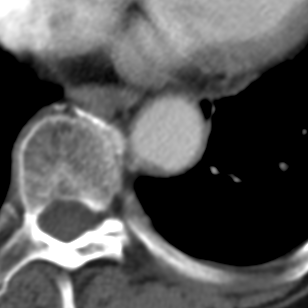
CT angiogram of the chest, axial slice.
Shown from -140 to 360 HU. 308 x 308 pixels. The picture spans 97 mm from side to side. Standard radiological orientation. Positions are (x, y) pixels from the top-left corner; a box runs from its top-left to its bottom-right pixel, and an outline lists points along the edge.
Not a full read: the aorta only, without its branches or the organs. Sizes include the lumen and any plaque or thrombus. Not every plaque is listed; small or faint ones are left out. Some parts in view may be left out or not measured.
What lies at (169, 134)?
Contrast-filled lumen of the descending aorta.
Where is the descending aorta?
Outline (163, 93) (185, 93) (209, 128) (200, 160) (178, 173) (144, 171) (129, 156) (126, 124) (149, 99).
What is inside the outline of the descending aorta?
Contrast-filled lumen: outline (164, 99) (182, 99) (194, 109) (200, 123) (200, 143) (194, 155) (178, 169) (165, 169) (140, 158) (133, 147) (133, 132) (139, 119), about 210 HU. Non-calcified plaque or thrombus: outline (149, 99) (155, 102) (138, 119) (129, 141) (126, 138) (129, 119), along the right anterior wall; outline (140, 159) (165, 170) (163, 173) (144, 171) (136, 163), on the right posterior side; (205, 132), on the left side.
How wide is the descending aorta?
About 26 mm across.
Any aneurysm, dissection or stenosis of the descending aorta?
No aneurysm, dissection or stenosis.